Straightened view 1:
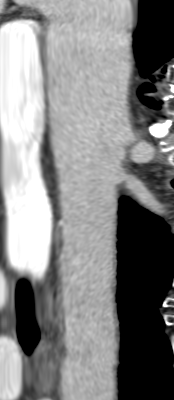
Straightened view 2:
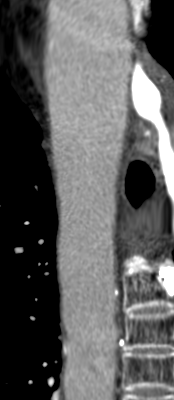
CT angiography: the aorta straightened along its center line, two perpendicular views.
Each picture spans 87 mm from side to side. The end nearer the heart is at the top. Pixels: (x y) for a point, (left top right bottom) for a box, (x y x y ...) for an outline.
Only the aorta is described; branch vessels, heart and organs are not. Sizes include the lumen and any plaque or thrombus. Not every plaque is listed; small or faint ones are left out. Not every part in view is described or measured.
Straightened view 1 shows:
Aorta from the ascending part to the descending thoracic part: outline (14 0 119 0 131 24 125 96 131 136 120 164 125 180 115 184 111 222 110 281 116 299 113 307 119 310 112 399 61 399 56 379 61 375 63 242 58 224 63 210 49 115 45 38 50 19 38 8)
- finding: mildly dilated in the ascending part and in the arch
- size: up to about 42 mm wide on this picture
- non-calcified wall material: (59 380); outline (61 322 65 324 64 340 67 353 65 358 60 355); (116 314)
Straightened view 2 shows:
Aorta from the ascending part to the descending thoracic part: (45 0 131 399)
- finding: mildly dilated in the ascending part and in the arch
- size: up to about 42 mm wide on this picture
- non-calcified wall material: (62 362); (63 334)
- calcified plaque: (116 292)
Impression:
Mild dilatation of the ascending aorta and aortic arch. Atherosclerosis, with calcified plaque and non-calcified plaque or thrombus.